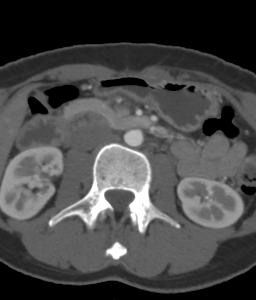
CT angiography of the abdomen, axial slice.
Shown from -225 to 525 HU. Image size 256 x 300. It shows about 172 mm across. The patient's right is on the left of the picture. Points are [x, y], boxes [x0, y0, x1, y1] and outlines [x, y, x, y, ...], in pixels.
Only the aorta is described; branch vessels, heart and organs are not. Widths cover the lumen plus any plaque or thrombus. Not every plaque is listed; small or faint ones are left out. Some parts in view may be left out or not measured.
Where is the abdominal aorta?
[125, 130, 141, 145].
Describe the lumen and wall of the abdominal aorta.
Patent lumen: [135, 136].
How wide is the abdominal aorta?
12 x 11 mm.
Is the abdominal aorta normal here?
Single lumen, without aneurysm or stenosis.